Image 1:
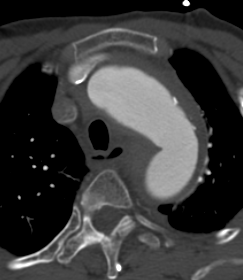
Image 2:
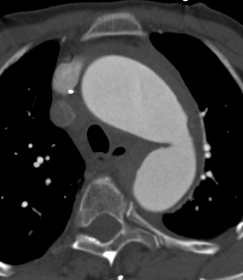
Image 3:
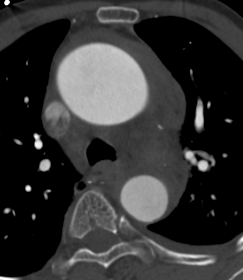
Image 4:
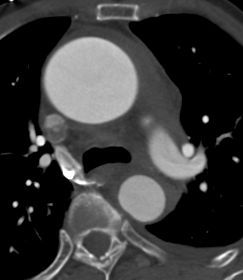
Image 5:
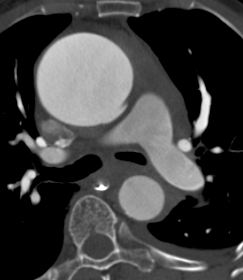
Axial CT angiogram series of the aorta from top to bottom.
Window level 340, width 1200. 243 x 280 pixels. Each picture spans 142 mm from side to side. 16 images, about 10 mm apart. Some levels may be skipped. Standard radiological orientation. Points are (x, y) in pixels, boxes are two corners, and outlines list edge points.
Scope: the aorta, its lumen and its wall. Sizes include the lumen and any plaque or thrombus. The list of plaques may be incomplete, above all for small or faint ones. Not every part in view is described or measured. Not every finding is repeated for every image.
Image 5. Ascending aorta (36, 31)-(134, 127): aneurysm, diameter about 57 mm. Descending aorta (118, 175)-(165, 220): single lumen, without aneurysm or stenosis, measuring 28 by 27 mm.
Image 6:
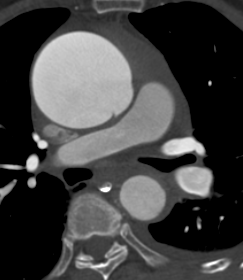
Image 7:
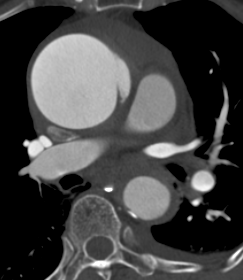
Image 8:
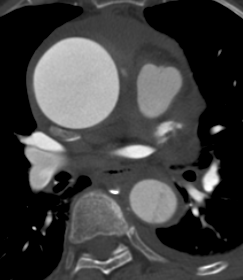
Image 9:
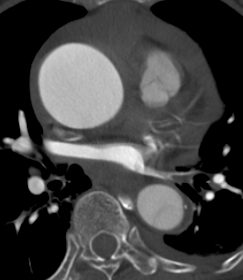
Image 6. Ascending aorta (31, 30)-(134, 129): aneurysm, diameter about 59 mm. Descending aorta (118, 175)-(165, 220): single lumen, without aneurysm or stenosis, measuring 29 by 27 mm.
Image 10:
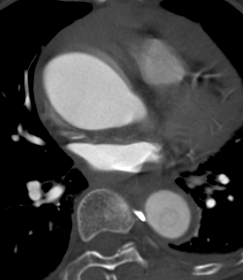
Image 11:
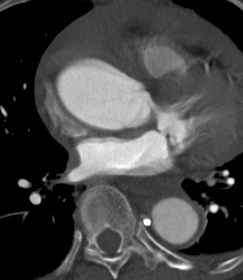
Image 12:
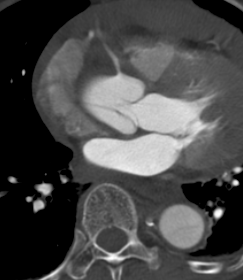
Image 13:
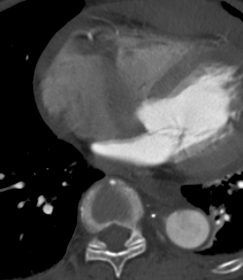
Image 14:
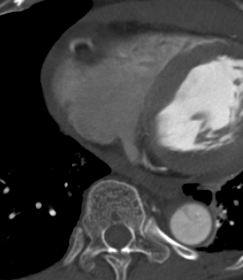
Image 12. Descending aorta (159, 204)-(204, 249): single lumen, without aneurysm or stenosis, about 27 mm across.
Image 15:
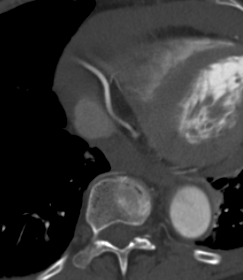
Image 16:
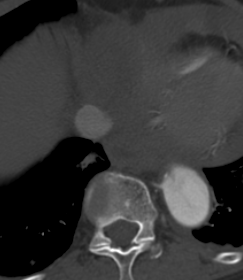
Image 16. Aorta (161, 165)-(210, 227): no aneurysm, dissection or stenosis, short axis about 27 mm (oblique cut).
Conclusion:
Aneurysm of the ascending aorta and aortic arch, seen from images 1 to 9, widest on image 6 (short axis about 57 mm). Calcified plaque.